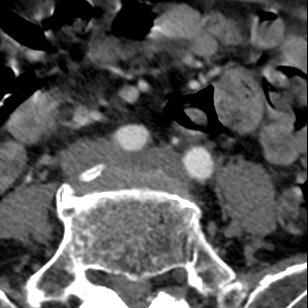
Transverse CT angiogram image through the lower abdomen.
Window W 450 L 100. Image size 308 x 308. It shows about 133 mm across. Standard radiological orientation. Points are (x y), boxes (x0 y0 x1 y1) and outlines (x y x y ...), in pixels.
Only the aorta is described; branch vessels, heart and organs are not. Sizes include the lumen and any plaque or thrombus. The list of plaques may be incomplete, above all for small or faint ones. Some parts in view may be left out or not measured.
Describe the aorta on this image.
Right iliac artery (134 137): no dissection or stenosis seen.
Left iliac artery (196 160): no dissection or stenosis seen.